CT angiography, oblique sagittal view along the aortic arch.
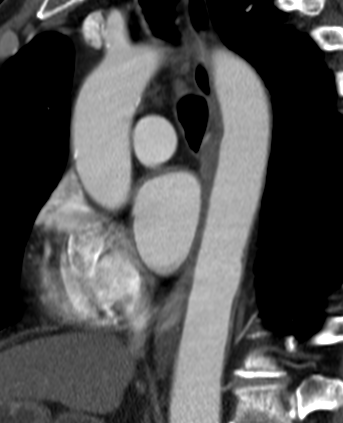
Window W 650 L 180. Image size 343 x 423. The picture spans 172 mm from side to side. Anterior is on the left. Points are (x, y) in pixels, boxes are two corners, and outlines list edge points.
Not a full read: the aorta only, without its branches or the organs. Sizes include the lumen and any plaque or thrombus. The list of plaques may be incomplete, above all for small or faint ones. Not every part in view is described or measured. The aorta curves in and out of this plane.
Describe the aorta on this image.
Aorta from the ascending part to the arch outline (124, 27) (126, 36) (136, 45) (171, 53) (166, 55) (166, 61) (159, 62) (163, 66) (156, 68) (152, 75) (156, 78) (145, 82) (142, 91) (146, 96) (138, 101) (129, 119) (130, 176) (78, 176) (73, 133) (79, 94) (84, 80) (105, 55) (102, 33): not aneurysmal, dissected or narrowed, greatest width here about 28 mm. Non-calcified plaque or thrombus: (163, 56).
Aorta from the arch to the diaphragm outline (209, 47) (241, 55) (257, 72) (269, 100) (272, 131) (262, 203) (254, 211) (224, 349) (220, 422) (169, 422) (186, 295) (205, 226) (222, 131) (209, 68) (203, 61) (180, 60) (200, 60): single lumen, without aneurysm or stenosis, greatest width here about 26 mm. Non-calcified plaque or thrombus: outline (209, 47) (219, 48) (212, 57) (215, 71) (214, 84) (209, 81) (211, 78) (209, 68) (201, 60) (202, 52); (262, 188); (270, 123).